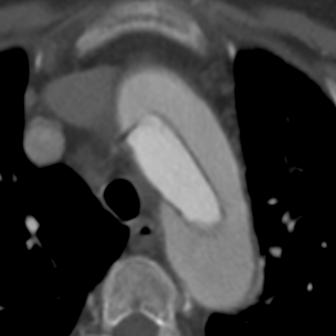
Transverse CT angiogram image through the upper chest.
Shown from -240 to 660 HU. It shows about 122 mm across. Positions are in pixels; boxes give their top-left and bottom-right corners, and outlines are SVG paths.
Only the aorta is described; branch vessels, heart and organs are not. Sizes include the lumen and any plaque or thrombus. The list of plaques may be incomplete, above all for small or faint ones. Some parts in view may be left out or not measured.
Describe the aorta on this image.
Aortic arch x1=116 y1=67 x2=254 y2=308: dissected, with a true and a false lumen, seen along its length, about 33 mm in width. True lumen: (x=158, y=144), near 410 HU. False lumen: (x=216, y=270), near 230 HU.